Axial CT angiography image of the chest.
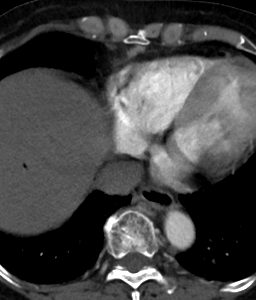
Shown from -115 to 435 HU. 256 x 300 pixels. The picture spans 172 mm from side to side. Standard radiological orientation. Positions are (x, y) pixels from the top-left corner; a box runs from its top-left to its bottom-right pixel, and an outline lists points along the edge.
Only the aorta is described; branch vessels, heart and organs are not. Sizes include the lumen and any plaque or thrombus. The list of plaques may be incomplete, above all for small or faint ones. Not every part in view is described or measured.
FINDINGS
Descending aorta (166, 211)-(193, 248): no aneurysm, dissection or stenosis, short axis about 18 mm (oblique cut).
Summary:
No aneurysm, dissection or stenosis here.